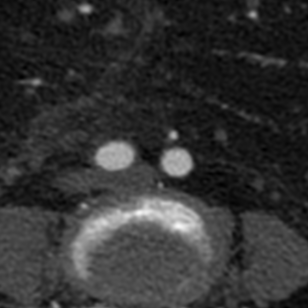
Transverse CT angiogram image through the lower abdomen.
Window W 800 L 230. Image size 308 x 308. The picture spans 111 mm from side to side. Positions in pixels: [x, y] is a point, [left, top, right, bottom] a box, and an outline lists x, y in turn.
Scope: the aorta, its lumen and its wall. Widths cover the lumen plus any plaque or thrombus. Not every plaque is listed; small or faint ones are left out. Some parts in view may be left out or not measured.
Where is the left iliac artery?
[179, 156].
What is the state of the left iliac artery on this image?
No dissection or stenosis seen.